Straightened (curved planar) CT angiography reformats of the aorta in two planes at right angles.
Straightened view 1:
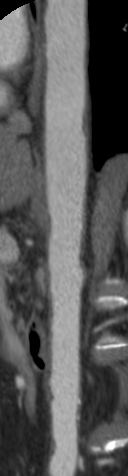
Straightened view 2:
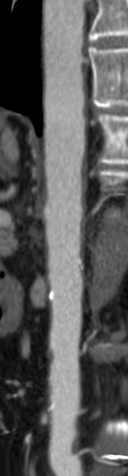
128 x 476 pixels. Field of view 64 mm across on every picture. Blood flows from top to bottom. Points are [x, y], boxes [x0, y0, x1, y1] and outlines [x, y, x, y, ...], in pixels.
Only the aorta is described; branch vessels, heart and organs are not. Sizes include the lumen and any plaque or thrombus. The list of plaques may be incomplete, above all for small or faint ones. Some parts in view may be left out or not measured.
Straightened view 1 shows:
[{"segment": "aorta from the descending thoracic part to the abdominal part", "location": "outline [44, 0, 84, 0, 86, 28, 82, 391, 72, 475, 51, 475, 48, 455, 53, 417, 45, 383, 51, 278, 44, 216]", "finding": "no aneurysm, dissection or stenosis", "size": "up to about 20 mm wide on this picture", "non-calcified plaque or thrombus": "[47, 220]; [49, 393]; [51, 446]"}]
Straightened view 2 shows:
[{"segment": "aorta from the descending thoracic part to the abdominal part", "location": "outline [45, 0, 85, 0, 88, 81, 82, 82, 80, 168, 83, 309, 77, 345, 82, 394, 75, 420, 81, 475, 56, 475, 49, 450, 51, 414, 45, 378, 50, 283, 43, 214, 48, 199, 46, 85, 41, 57]", "finding": "no aneurysm, dissection or stenosis", "size": "up to about 23 mm wide on this picture", "non-calcified plaque or thrombus": "[75, 446]; [85, 67]", "wall calcification": "[51, 295]"}]
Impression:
No aneurysm, dissection or stenosis here. Atherosclerosis, with calcified plaque and non-calcified plaque or thrombus.